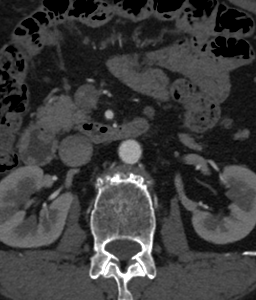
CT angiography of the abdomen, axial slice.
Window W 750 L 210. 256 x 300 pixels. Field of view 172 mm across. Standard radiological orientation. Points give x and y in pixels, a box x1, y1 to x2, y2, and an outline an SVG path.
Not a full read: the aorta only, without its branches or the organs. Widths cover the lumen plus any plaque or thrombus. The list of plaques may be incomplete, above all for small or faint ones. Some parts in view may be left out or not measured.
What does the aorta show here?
[{"segment": "abdominal aorta", "location": "x1=120 y1=141 x2=139 y2=162", "finding": "not aneurysmal, dissected or narrowed", "size": "about 14 mm across"}]